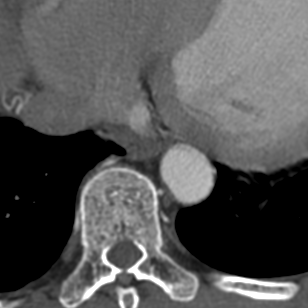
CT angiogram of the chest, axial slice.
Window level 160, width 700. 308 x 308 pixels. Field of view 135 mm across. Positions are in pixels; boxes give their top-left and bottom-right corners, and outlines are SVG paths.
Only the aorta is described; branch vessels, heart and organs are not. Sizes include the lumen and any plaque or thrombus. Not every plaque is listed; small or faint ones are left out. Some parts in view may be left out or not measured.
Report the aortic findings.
Descending thoracic aorta: x1=160 y1=144 x2=213 y2=202
- finding: no aneurysm, dissection or stenosis
- size: 27 x 22 mm
- contrast-filled lumen: near 290 HU